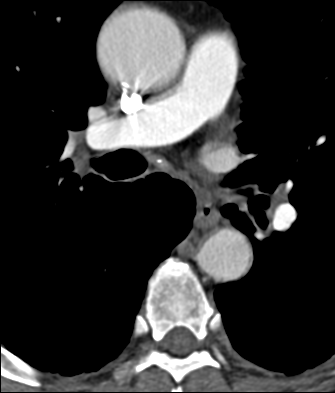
Axial CT angiogram image of the chest.
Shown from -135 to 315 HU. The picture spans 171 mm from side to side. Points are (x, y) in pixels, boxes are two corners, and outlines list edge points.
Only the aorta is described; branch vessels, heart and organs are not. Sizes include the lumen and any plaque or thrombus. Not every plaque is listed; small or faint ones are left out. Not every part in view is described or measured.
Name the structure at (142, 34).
Lumen of the ascending aorta.
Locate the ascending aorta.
(98, 8)-(185, 93).
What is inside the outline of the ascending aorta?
Lumen: about 200 HU. Calcified plaque: (125, 84), on the right posterior side.
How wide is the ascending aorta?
Diameter about 45 mm.
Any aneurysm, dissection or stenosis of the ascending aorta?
Dilated; no dissection or stenosis.
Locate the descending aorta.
(197, 224)-(252, 282).
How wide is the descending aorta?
Measuring 30 by 29 mm.
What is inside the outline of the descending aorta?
Lumen: outline (227, 227) (244, 236) (244, 240) (252, 252) (252, 256) (249, 258) (251, 264) (238, 277) (217, 281) (199, 266) (197, 254) (211, 236) (219, 229). Non-calcified wall material: outline (219, 224) (223, 224) (224, 227) (219, 228) (198, 248) (198, 241) (202, 234) (207, 229), on the right anterior side.
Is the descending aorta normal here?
Not aneurysmal, dissected or narrowed.